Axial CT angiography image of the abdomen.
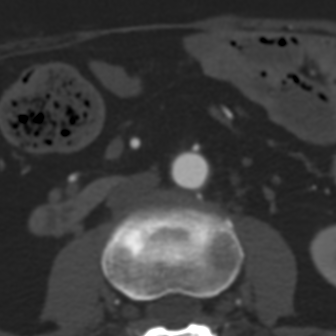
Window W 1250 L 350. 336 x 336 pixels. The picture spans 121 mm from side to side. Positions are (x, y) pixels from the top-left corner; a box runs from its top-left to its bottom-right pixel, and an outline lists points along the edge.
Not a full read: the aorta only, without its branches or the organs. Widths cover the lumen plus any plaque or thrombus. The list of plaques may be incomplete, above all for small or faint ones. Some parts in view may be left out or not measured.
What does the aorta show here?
Abdominal aorta (172, 153)-(207, 187): no aneurysm, dissection or stenosis, diameter about 13 mm.